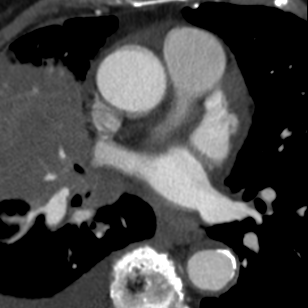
CT angiogram of the chest, axial slice.
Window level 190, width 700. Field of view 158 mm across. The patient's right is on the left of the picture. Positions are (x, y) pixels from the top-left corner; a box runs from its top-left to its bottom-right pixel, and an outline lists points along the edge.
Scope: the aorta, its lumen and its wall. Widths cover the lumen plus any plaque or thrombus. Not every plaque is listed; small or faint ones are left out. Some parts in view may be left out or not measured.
Aorta:
Ascending aorta (98, 49)-(165, 111): single lumen, without aneurysm or stenosis, about 34 mm across. Patent lumen: about 370 HU.
Descending aorta (184, 240)-(238, 294): single lumen, without aneurysm or stenosis, 28 x 27 mm. Patent lumen: (210, 270), about 320 HU. Non-calcified plaque or thrombus: outline (205, 240) (219, 241) (225, 247) (198, 251) (185, 263) (188, 252) (196, 244), on the anterior side; outline (228, 281) (232, 284) (217, 294) (206, 294) (195, 288) (197, 286) (205, 290) (218, 290), along the posterior wall. Wall calcification: (227, 253), on the left anterior side; (232, 274), on the left posterior side.
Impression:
No aneurysm, dissection or stenosis here. Atherosclerosis, with calcified plaque and non-calcified plaque or thrombus.